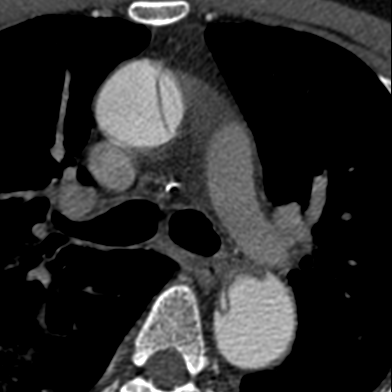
Axial CT angiography image of the chest.
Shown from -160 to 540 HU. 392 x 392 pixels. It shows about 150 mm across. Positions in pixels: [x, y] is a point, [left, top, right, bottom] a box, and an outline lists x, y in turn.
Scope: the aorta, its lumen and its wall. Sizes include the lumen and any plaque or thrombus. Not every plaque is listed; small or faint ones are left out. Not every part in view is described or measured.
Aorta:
Ascending aorta [96, 60, 183, 147]: dissection, about 34 mm across. True lumen: outline [164, 70, 176, 79, 183, 98, 183, 116, 175, 131, 168, 126, 159, 99, 159, 82], on the left side, near 320 HU. False lumen: [129, 109], about 310 HU.
Descending thoracic aorta [213, 276, 293, 368]: dissected, with a true and a false lumen, short axis about 31 mm (oblique cut). True lumen: [224, 302], on the right anterior side. False lumen: [257, 325], around most of the circumference, about 310 HU.
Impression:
Dissection of the ascending aorta and descending thoracic aorta. The ascending aorta is involved: Stanford type A.